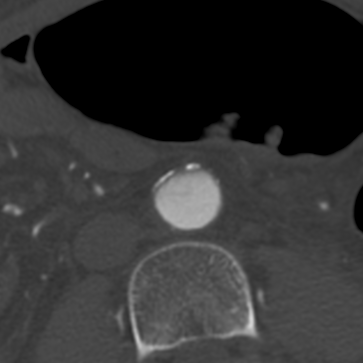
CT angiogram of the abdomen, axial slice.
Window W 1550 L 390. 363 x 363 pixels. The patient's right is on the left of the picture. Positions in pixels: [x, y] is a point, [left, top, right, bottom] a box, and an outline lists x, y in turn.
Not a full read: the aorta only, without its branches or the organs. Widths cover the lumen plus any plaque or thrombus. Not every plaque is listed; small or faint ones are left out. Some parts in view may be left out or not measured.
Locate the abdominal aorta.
Outline [190, 164, 216, 173, 221, 203, 206, 225, 180, 229, 164, 220, 157, 210, 153, 187, 160, 175].
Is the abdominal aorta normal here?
Not aneurysmal, dissected or narrowed.
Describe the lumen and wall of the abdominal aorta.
Patent lumen: near 620 HU. Wall calcification: [189, 166], on the anterior side.